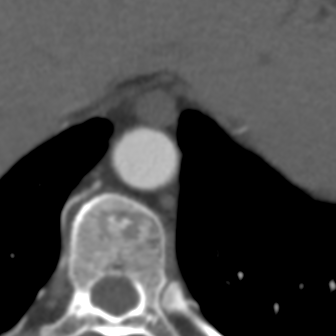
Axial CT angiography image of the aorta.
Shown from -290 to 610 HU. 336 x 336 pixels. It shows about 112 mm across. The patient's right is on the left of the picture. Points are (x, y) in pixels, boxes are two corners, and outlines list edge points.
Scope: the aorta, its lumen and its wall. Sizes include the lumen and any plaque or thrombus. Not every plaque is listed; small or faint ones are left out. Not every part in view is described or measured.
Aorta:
Aorta outline (139, 129) (162, 133) (176, 153) (172, 175) (153, 188) (129, 184) (115, 166) (117, 145): no aneurysm, dissection or stenosis, measuring 21 by 20 mm. Patent lumen: near 360 HU.
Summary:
No aneurysm, dissection or stenosis here.